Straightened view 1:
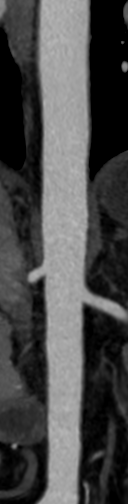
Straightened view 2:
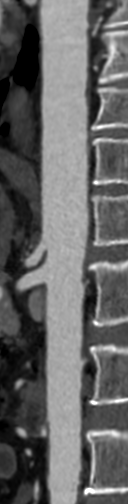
CT angiography: the aorta straightened along its center line, two perpendicular views.
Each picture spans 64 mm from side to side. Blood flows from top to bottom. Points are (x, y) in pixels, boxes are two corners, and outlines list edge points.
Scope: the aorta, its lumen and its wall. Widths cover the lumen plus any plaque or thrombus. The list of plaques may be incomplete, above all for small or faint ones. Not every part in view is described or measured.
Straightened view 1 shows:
Aorta from the descending thoracic part to the abdominal part: outline (42, 0) (86, 0) (86, 140) (83, 159) (86, 216) (81, 268) (86, 298) (80, 301) (79, 307) (80, 396) (75, 503) (40, 503) (50, 488) (51, 459) (49, 309) (47, 274) (43, 272) (46, 250) (43, 232) (45, 98) (40, 63)
- finding: no aneurysm, dissection or stenosis
- size: up to about 22 mm wide on this picture
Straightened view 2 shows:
Aorta from the descending thoracic part to the abdominal part: outline (43, 0) (86, 0) (83, 97) (87, 220) (79, 279) (82, 296) (78, 349) (81, 364) (77, 478) (81, 482) (75, 487) (73, 503) (52, 503) (46, 481) (51, 473) (52, 443) (48, 406) (49, 288) (43, 280) (48, 249) (42, 245)
- finding: not aneurysmal, dissected or narrowed
- size: greatest width here about 22 mm
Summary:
No aneurysm, dissection or stenosis here.